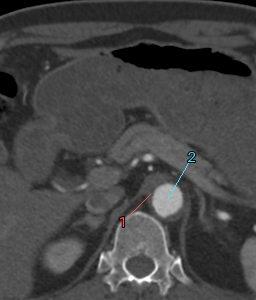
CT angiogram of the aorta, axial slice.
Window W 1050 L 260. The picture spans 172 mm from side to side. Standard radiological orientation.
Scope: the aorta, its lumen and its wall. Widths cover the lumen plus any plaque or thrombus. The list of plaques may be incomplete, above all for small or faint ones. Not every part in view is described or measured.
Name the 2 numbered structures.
1. Non-calcified plaque or thrombus in the aorta.
2. Lumen of the aorta.
Mild dilatation of the aorta. Non-calcified plaque or thrombus.